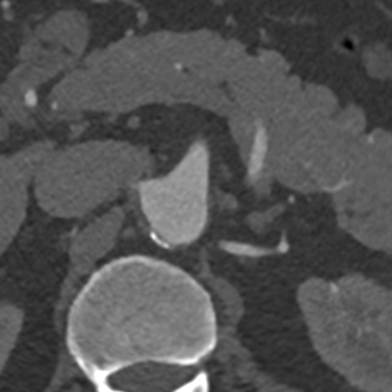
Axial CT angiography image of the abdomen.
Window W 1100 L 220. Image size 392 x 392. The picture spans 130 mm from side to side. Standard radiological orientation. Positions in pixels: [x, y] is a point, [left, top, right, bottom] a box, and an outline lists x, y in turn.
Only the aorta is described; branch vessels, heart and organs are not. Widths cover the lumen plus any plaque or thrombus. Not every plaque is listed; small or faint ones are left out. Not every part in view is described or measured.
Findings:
Abdominal aorta [136, 173, 206, 247]: single lumen, without aneurysm or stenosis, about 24 mm across. Patent lumen: near 290 HU.
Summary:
No aneurysm, dissection or stenosis here.